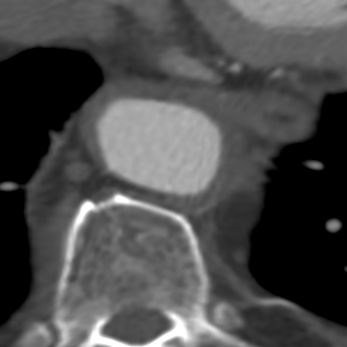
Axial CT angiography image of the chest.
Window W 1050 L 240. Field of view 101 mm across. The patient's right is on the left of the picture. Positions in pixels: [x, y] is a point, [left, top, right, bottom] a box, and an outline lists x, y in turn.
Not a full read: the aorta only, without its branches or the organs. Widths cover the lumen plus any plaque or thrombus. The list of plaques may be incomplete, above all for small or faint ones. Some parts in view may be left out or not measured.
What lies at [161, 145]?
Patent lumen of the descending aorta.
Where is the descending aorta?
Outline [112, 79, 136, 79, 157, 91, 188, 98, 222, 116, 241, 135, 245, 146, 241, 181, 220, 200, 188, 203, 136, 184, 95, 161, 78, 135, 78, 113, 83, 101, 100, 84].
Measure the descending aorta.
Cut lengthwise, about 28 mm wide.
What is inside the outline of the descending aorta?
Patent lumen: outline [122, 98, 190, 107, 202, 112, 218, 128, 218, 165, 206, 189, 183, 195, 168, 193, 136, 184, 108, 169, 97, 138, 97, 121, 106, 107], about 410 HU. Non-calcified plaque or thrombus: outline [112, 79, 136, 79, 157, 91, 188, 98, 198, 106, 130, 97, 112, 101, 96, 121, 103, 161, 95, 161, 78, 135, 78, 113, 83, 101, 100, 84]; outline [211, 113, 222, 116, 241, 135, 245, 170, 241, 181, 224, 198, 212, 203, 188, 203, 183, 196, 206, 190, 219, 165, 221, 135, 208, 118].
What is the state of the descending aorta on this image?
No dissection or stenosis seen; the true width is hard to judge on this cut.